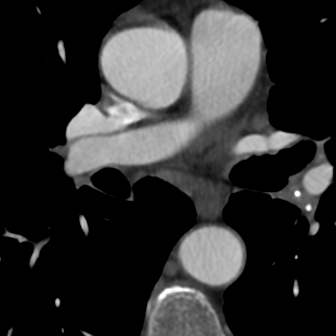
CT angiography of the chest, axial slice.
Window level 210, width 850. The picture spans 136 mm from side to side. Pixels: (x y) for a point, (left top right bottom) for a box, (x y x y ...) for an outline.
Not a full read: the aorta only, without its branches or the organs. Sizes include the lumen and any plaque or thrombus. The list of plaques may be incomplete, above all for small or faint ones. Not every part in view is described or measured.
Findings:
Ascending aorta (102 28 185 106): single lumen, without aneurysm or stenosis, diameter about 34 mm.
Descending aorta (181 228 241 284): normal, measuring 25 by 22 mm.
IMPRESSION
No aneurysm, dissection or stenosis here.